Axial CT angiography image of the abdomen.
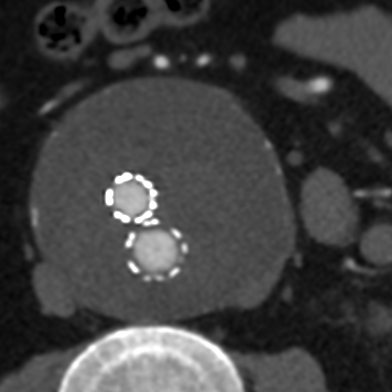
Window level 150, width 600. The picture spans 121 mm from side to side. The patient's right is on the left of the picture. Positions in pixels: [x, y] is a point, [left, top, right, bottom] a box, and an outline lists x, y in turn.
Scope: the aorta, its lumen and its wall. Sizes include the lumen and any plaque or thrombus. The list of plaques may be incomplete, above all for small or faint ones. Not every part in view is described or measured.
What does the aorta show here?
[{"segment": "abdominal aorta", "location": "[37, 77, 290, 316]", "finding": "aneurysm", "size": "measuring 79 by 74 mm", "contrast-filled lumen": "outline [133, 181, 140, 184, 150, 200, 142, 215, 131, 215, 115, 201, 122, 183, 129, 185]; outline [152, 231, 163, 231, 165, 237, 177, 240, 175, 255, 179, 259, 158, 274, 139, 257, 137, 242, 144, 233], on the posterior side", "non-calcified wall material": "[210, 176], around most of the circumference"}]